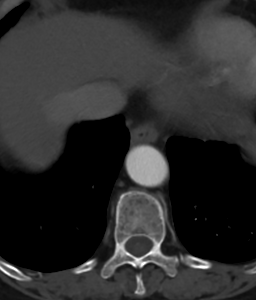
CT angiogram of the aorta, axial slice.
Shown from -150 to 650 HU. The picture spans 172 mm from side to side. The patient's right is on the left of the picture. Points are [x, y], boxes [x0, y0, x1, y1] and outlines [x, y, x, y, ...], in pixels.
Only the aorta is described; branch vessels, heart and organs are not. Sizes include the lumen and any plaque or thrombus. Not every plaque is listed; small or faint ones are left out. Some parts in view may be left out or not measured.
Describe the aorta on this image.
[{"segment": "aorta", "location": "[127, 147, 165, 184]", "finding": "no aneurysm, dissection or stenosis", "size": "short axis about 24 mm (oblique cut)"}]